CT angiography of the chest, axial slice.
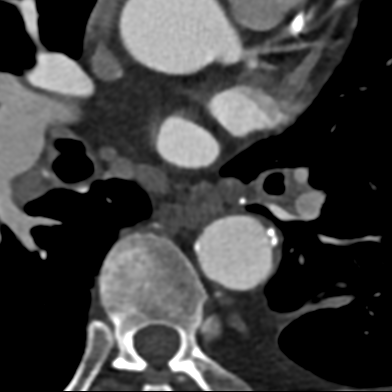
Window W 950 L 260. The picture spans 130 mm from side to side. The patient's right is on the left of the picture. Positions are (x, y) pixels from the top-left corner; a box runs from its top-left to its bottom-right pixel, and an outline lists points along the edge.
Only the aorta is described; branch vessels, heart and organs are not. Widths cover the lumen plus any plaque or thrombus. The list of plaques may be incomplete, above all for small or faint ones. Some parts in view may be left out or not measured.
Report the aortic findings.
Descending thoracic aorta (195, 218)-(277, 288): single lumen, without aneurysm or stenosis, 27 x 24 mm. Contrast-filled lumen: near 430 HU. Wall calcification: (197, 247), along the right wall; (271, 232), on the left side.